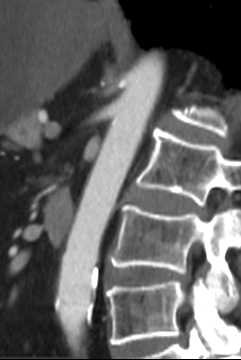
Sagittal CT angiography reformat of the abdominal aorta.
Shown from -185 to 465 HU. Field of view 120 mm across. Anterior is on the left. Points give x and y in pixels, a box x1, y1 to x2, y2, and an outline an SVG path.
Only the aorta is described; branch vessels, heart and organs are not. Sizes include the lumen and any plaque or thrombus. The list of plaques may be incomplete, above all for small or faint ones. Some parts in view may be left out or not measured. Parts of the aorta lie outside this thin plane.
Aorta:
Aorta from the diaphragm to the abdominal part outline M144 58L160 60L159 88L100 235L94 265L97 279L92 313L89 323L81 325L74 346L63 322L54 313L63 255L109 131L117 100L122 94V80Z: not aneurysmal, dissected or narrowed, cut off-center by this plane. Wall calcification: (x=89, y=311); (x=95, y=273).
Summary:
No aneurysm, dissection or stenosis here. Atherosclerosis, with calcified plaque.